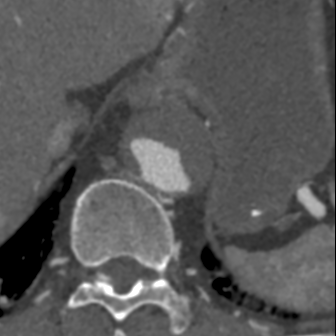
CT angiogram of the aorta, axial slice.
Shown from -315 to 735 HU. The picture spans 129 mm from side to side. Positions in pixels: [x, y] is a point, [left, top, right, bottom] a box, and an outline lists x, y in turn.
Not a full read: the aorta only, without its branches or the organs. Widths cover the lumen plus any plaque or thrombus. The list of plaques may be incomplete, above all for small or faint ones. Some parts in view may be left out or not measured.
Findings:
Aorta [122, 112, 211, 194]: non-enhancing thickening of the wall that narrows the lumen, about 30 mm wide, cut at a slant. Lumen: [161, 167], on the right posterior side, 35% of the cross-section. Wall thickening: [184, 137], along the left anterior wall, near 50 HU.
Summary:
Non-enhancing wall thickening of the aorta.